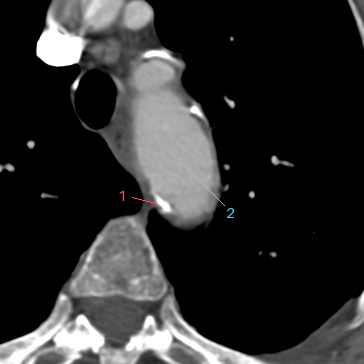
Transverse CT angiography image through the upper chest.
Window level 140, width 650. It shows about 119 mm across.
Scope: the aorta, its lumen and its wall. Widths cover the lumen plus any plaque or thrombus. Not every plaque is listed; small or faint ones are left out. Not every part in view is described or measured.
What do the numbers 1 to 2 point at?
1. Wall calcification in the aortic arch.
2. Patent lumen of the aortic arch.
No aneurysm, dissection or stenosis here. Atherosclerosis, with calcified plaque.